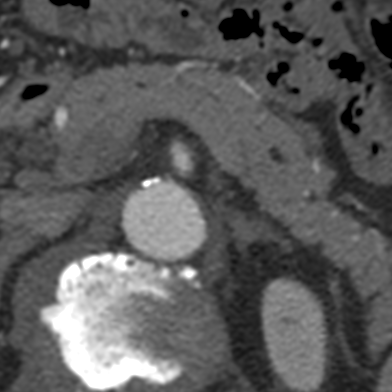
Axial CT angiogram image of the aorta.
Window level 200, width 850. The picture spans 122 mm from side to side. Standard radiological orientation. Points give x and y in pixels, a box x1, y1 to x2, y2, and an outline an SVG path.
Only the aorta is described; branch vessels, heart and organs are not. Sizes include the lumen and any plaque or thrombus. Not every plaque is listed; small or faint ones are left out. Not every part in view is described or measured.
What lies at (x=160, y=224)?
Patent lumen of the aorta.
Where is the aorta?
x1=122 y1=175 x2=205 y2=260.
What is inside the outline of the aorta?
Patent lumen: near 320 HU. Wall calcification: (x=146, y=183), on the anterior side.
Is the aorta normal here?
Wider than usual; no dissection or stenosis.
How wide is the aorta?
Diameter about 26 mm.